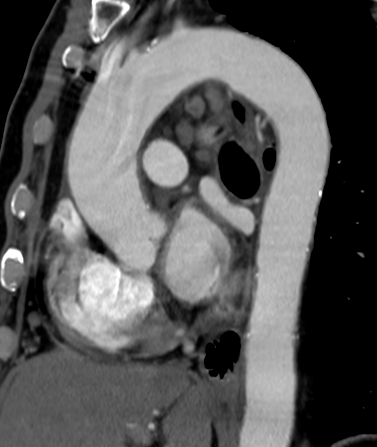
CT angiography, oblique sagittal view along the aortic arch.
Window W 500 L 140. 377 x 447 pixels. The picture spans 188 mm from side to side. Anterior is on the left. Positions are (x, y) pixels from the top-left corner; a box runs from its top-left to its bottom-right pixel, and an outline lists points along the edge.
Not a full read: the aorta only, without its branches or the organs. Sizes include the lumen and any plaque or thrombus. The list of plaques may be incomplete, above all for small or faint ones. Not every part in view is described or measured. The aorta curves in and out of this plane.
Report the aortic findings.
[{"segment": "aorta from the ascending part to the diaphragm", "location": "outline (178, 24) (235, 31) (273, 46) (300, 68) (323, 107) (327, 158) (299, 285) (287, 446) (239, 446) (260, 227) (279, 162) (272, 118) (226, 82) (200, 80) (179, 92) (143, 134) (136, 174) (144, 202) (78, 200) (68, 182) (73, 132) (106, 59) (119, 48) (151, 46)", "finding": "slightly wide in the ascending part (borderline), with no dissection or stenosis", "size": "greatest width here about 36 mm"}]